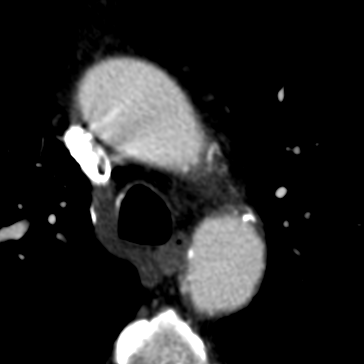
Transverse CT angiogram image through the chest.
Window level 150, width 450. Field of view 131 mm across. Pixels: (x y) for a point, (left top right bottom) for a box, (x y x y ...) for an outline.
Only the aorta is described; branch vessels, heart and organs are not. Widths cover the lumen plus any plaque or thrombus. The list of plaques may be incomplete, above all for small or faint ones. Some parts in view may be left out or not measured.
Findings:
Ascending aorta outline (115 58 150 64 181 89 199 130 214 144 214 156 208 162 197 162 188 169 158 166 120 154 113 145 90 132 79 104 79 86 94 66): not aneurysmal, dissected or narrowed, about 32 mm wide, cut at a slant.
Descending thoracic aorta outline (226 206 248 208 259 223 266 249 263 277 237 309 208 317 191 304 183 290 183 281 189 270 187 251 202 223 214 211): single lumen, without aneurysm or stenosis, about 28 mm wide, cut at a slant. Patent lumen: about 240 HU. Non-calcified plaque or thrombus: (223 211), on the anterior side; (256 226), on the left anterior side. Calcified plaque: (191 253), along the right wall; (246 217), along the left anterior wall.
IMPRESSION
No aneurysm, dissection or stenosis here. Atherosclerosis, with calcified plaque and non-calcified plaque or thrombus.